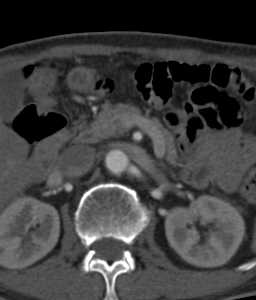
Transverse CT angiogram image through the abdomen.
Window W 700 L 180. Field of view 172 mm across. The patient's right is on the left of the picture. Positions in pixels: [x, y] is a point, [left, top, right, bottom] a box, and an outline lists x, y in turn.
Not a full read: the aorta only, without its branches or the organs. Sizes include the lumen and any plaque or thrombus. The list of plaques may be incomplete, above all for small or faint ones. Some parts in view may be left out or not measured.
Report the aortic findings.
Abdominal aorta [106, 150, 128, 174]: single lumen, without aneurysm or stenosis, about 16 mm across. Contrast-filled lumen: about 270 HU.